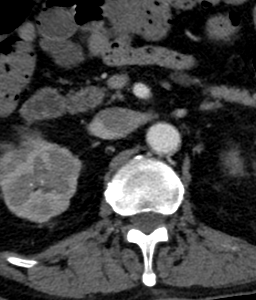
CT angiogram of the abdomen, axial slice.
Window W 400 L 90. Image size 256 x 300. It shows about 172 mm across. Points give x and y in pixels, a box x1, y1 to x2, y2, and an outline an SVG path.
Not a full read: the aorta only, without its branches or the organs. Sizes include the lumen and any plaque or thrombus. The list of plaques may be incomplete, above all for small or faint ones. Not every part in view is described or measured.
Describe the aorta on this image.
Abdominal aorta: x1=148 y1=124 x2=178 y2=151
- finding: no aneurysm, dissection or stenosis
- size: measuring 21 by 19 mm
- lumen: about 190 HU